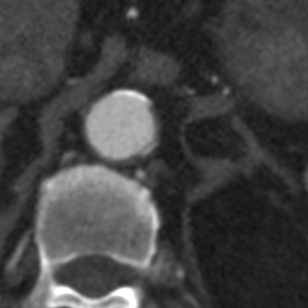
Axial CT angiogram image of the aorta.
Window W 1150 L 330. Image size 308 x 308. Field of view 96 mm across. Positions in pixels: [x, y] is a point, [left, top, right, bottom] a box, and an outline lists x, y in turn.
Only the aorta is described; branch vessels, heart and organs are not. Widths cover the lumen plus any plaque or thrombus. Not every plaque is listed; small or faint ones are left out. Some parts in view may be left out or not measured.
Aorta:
Aorta [87, 88, 157, 161]: not aneurysmal, dissected or narrowed, about 23 mm across. Patent lumen: outline [104, 95, 113, 99, 128, 97, 135, 106, 153, 115, 153, 138, 137, 143, 138, 149, 128, 159, 109, 161, 105, 157, 108, 151, 103, 146, 92, 146, 87, 139, 87, 114]. Calcified plaque: [130, 93], on the anterior side.
Conclusion:
No aneurysm, dissection or stenosis here. Aortic wall calcification.